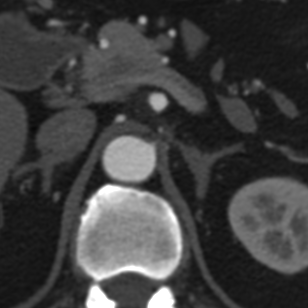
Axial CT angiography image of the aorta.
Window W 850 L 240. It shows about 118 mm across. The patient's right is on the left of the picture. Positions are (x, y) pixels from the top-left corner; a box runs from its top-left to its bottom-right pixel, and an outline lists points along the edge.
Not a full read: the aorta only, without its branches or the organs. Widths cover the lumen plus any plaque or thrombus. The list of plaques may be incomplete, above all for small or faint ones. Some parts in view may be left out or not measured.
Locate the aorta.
(103, 136)-(154, 180).
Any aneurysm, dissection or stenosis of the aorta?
Single lumen, without aneurysm or stenosis.
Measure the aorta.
21 x 17 mm.
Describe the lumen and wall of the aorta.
Lumen: about 390 HU.